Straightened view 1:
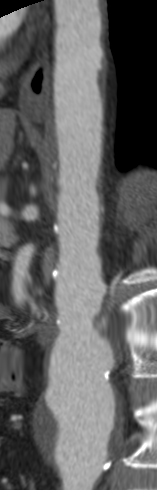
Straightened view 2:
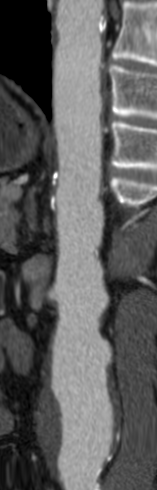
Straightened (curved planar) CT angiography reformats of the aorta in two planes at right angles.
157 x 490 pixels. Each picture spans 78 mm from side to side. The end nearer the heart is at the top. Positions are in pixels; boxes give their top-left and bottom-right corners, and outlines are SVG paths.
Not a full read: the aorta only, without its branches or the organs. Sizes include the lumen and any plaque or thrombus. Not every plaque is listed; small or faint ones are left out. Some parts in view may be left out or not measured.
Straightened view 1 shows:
Aorta from the descending thoracic part to the abdominal part x1=49 y1=0 x2=108 y2=328: not aneurysmal, dissected or narrowed, up to about 26 mm wide on this picture. Non-calcified plaque or thrombus: (x=98, y=185); (x=101, y=5); outline M103 53L108 56L104 63L107 66L104 79L106 82L104 101L100 97L97 83V72L102 66Z. Wall calcification: (x=55, y=273); (x=56, y=228); (x=58, y=321).
Abdominal aorta x1=30 y1=316 x2=123 y2=489: aneurysm, greatest width here about 42 mm. Contrast-filled lumen: outline M89 325L107 341L112 352L113 365L102 375L113 394V426L106 444V462L101 465L102 470L92 487L64 489L55 458L58 420L45 398L50 381V357L61 329Z, near 270 HU. Non-calcified plaque or thrombus: (x=45, y=429); (x=113, y=445); (x=116, y=350). Wall calcification: (x=106, y=375); (x=106, y=466).
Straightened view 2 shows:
Aorta from the descending thoracic part to the abdominal part x1=50 y1=0 x2=109 y2=329: not aneurysmal, dissected or narrowed, greatest width here about 26 mm. Non-calcified plaque or thrombus: (x=55, y=36); (x=102, y=81). Wall calcification: (x=53, y=200); (x=55, y=175); (x=101, y=27).
Abdominal aorta x1=36 y1=325 x2=120 y2=489: aneurysm, greatest width here about 40 mm. Contrast-filled lumen: (x=81, y=387). Non-calcified plaque or thrombus: (x=49, y=425); (x=113, y=400).
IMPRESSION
Aneurysm of the abdominal aorta. Calcified plaque and non-calcified plaque or thrombus.